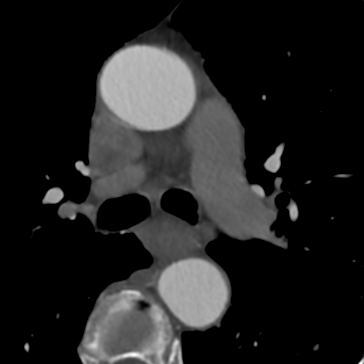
Transverse CT angiogram image through the chest.
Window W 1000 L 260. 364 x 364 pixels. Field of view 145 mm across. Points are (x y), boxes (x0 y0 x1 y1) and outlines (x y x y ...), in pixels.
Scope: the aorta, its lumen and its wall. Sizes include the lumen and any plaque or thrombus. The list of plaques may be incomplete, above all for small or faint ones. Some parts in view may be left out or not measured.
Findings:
Ascending aorta (100 43 195 129): borderline in width, below aneurysm size; no dissection or stenosis, measuring 39 by 34 mm.
Descending aorta (159 260 227 326): not aneurysmal, dissected or narrowed, measuring 28 by 24 mm.
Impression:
Borderline calibre of the ascending aorta.